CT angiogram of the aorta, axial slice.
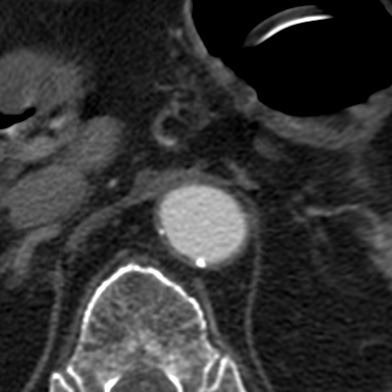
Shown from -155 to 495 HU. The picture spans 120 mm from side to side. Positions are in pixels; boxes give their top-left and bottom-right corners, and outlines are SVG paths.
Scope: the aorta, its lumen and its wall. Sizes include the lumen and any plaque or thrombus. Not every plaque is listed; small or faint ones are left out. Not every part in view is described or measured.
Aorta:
Aorta outline M183 183L221 188L243 204L249 235L243 252L232 263L214 270H196L183 266L169 254L154 228V205L165 190Z: single lumen, without aneurysm or stenosis, about 28 mm across. Lumen: outline M194 183L209 185L231 196L245 221L243 241L227 257L209 264L201 257L194 259L178 252L160 225L163 221L160 204L167 194Z. Non-calcified wall material: (x=180, y=259), on the right posterior side, near 70 HU. Calcified plaque: (x=200, y=262), along the posterior wall.
Conclusion:
No aneurysm, dissection or stenosis here. Atherosclerosis, with calcified and non-calcified wall material.